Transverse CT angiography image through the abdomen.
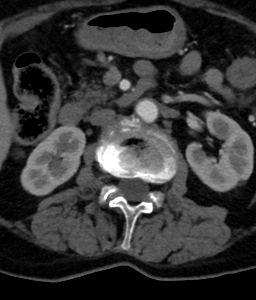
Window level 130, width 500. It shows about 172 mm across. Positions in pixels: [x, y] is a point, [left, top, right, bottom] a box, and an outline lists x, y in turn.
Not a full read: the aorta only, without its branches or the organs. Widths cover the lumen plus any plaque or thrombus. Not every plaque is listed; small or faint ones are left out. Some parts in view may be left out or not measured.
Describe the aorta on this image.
Abdominal aorta outline [145, 99, 152, 100, 158, 108, 157, 115, 152, 121, 142, 120, 136, 112, 136, 106]: not aneurysmal, dissected or narrowed, 16 x 15 mm.